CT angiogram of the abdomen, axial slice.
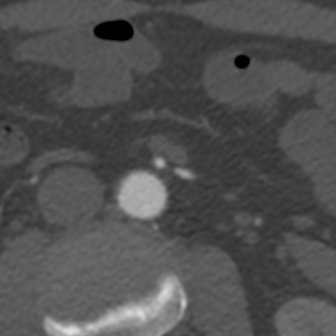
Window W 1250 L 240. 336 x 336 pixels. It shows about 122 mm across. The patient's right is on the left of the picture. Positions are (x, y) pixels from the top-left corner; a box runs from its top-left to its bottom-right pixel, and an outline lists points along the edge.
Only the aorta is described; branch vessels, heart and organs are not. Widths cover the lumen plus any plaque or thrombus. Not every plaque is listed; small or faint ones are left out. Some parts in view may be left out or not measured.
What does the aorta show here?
[{"segment": "abdominal aorta", "location": "outline (132, 172) (152, 174) (164, 186) (164, 207) (156, 215) (132, 217) (118, 205) (120, 184)", "finding": "not aneurysmal, dissected or narrowed", "size": "measuring 18 by 17 mm", "lumen": "near 440 HU"}]